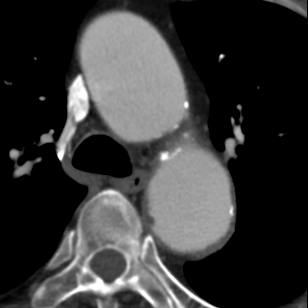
CT angiogram of the chest, axial slice.
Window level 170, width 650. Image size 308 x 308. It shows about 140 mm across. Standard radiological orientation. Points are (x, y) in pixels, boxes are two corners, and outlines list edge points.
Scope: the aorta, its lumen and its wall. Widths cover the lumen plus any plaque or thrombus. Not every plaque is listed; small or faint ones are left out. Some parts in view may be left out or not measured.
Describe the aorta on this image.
Ascending aorta outline (109, 13) (129, 13) (147, 22) (161, 37) (179, 68) (187, 102) (187, 116) (173, 130) (165, 130) (159, 138) (140, 141) (122, 138) (100, 113) (88, 89) (81, 63) (82, 39) (94, 21): mild dilatation, about 42 mm wide, cut at a slant. Wall calcification: (186, 104), along the left posterior wall.
Descending aorta outline (183, 145) (201, 149) (218, 162) (226, 173) (229, 195) (233, 202) (233, 217) (227, 229) (215, 241) (196, 250) (178, 250) (166, 244) (155, 232) (155, 219) (150, 214) (149, 206) (149, 186) (160, 167) (159, 155): aneurysmal, 48 x 38 mm. Wall calcification: (164, 156), along the right anterior wall; (231, 211), along the left wall.